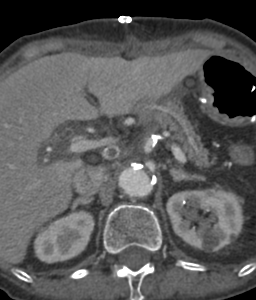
Transverse CT angiogram image through the abdomen.
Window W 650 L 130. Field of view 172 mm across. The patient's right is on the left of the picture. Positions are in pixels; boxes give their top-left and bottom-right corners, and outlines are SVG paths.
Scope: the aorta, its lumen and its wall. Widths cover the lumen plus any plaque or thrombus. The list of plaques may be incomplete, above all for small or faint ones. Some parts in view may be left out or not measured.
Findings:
Abdominal aorta x1=119 y1=162 x2=156 y2=198: single lumen, without aneurysm or stenosis, 24 x 23 mm. Lumen: outline M128 168H132L133 170L140 169L147 176L152 187L146 194L131 196L125 192L119 184L121 173Z. Wall calcification: (x=140, y=166), along the anterior wall; (x=154, y=179), on the left side.
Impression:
No aneurysm, dissection or stenosis here. Aortic wall calcification.